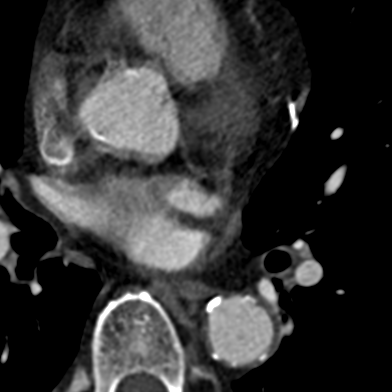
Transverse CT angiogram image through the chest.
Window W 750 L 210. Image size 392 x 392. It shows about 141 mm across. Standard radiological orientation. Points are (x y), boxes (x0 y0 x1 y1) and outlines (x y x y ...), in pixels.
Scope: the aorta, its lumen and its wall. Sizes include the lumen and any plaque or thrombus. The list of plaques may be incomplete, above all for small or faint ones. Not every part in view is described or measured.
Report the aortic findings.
Ascending aorta: outline (125 69 152 69 165 80 178 125 174 146 169 151 140 153 134 149 115 148 94 138 79 118 82 103 103 76 107 72)
- finding: not aneurysmal, dissected or narrowed
- size: about 33 mm across
Descending thoracic aorta: outline (230 288 252 288 262 292 277 306 282 318 282 341 277 353 265 365 252 371 230 371 216 365 205 354 199 340 199 319 205 305 216 294)
- finding: mildly dilated
- size: measuring 31 by 30 mm
- contrast-filled lumen: (239 330), near 310 HU
- non-calcified plaque or thrombus: outline (203 314 208 316 208 335 201 338 199 319), on the right side; outline (254 360 261 364 257 369 235 369 239 364), on the posterior side; outline (249 288 271 299 282 318 282 341 272 358 267 352 274 333 272 322 266 310 255 304 255 297 247 292), on the left side
- wall calcification: (213 303), along the right anterior wall; (215 356), on the right posterior side; (247 298), along the anterior wall; (262 357), on the left posterior side